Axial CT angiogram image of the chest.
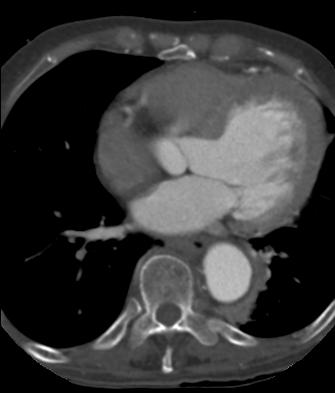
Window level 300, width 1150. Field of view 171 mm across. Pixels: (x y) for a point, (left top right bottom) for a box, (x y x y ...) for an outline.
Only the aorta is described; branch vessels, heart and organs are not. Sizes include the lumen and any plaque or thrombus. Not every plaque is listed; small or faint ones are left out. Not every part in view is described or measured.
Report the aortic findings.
Descending aorta (204 244 256 306): single lumen, without aneurysm or stenosis, short axis about 26 mm (oblique cut). Lumen: outline (217 244 233 246 245 257 251 269 247 289 235 299 218 299 208 287 204 260 208 252). Non-calcified wall material: outline (252 273 256 275 256 287 252 296 237 306 224 304 225 301 237 299 248 289), along the left posterior wall.